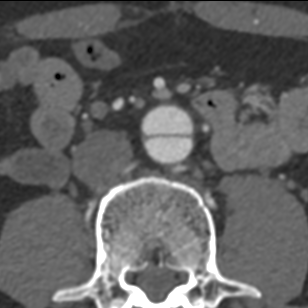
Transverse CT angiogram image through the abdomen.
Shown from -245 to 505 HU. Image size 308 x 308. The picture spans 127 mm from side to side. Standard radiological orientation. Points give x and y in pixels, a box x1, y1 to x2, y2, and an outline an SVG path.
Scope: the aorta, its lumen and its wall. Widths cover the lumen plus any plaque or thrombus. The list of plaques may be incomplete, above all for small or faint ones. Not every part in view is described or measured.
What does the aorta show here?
Abdominal aorta outline M158 107H175L189 118L190 149L184 157L174 162H161L147 150L144 119Z: dissection, 24 x 19 mm. True lumen: (x=169, y=149), on the posterior side, about 300 HU. False lumen: outline M158 107H175L182 111L189 118L190 132L146 134L144 119Z, along the anterior wall, about 290 HU.